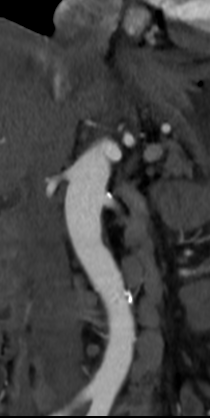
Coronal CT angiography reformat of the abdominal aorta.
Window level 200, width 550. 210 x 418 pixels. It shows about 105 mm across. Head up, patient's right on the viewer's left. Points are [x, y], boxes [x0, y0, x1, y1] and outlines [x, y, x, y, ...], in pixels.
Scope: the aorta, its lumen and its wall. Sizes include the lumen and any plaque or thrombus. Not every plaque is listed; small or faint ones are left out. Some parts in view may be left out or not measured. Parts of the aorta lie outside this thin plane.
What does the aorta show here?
Abdominal aorta outline [102, 142, 113, 144, 113, 158, 107, 161, 105, 199, 99, 212, 100, 242, 121, 282, 130, 288, 133, 330, 130, 362, 109, 408, 90, 385, 108, 349, 110, 313, 78, 256, 66, 219, 69, 175]: single lumen, without aneurysm or stenosis, greatest width here about 19 mm. Wall calcification: [130, 299].